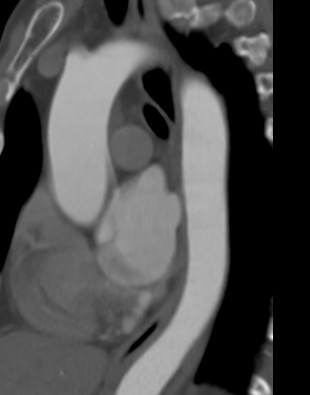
CT angiogram, oblique sagittal view along the aortic arch.
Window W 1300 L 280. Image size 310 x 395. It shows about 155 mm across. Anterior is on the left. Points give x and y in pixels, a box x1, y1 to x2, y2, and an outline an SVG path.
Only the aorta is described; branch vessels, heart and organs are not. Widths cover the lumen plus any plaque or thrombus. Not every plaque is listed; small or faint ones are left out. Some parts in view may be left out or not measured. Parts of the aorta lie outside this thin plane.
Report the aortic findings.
Aorta from the ascending part to the arch outline M121 42L139 45L145 54L123 79L108 109L105 127L106 158L104 160L106 178L100 206L91 219L86 221L75 219L62 207L55 190L49 148V118L52 105L69 55L72 53L92 55L105 45Z: normal, up to about 28 mm wide on this picture.
Aorta from the descending thoracic part to the diaphragm outline M193 82L203 83L210 88L219 101L223 113L225 127V267L223 281L216 306L210 317L198 336L193 339L177 368L159 393L115 394L133 363L166 329L177 309L186 283L189 248L185 196L182 186L181 91Z: normal, up to about 22 mm wide on this picture.